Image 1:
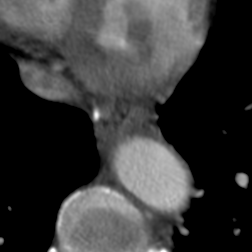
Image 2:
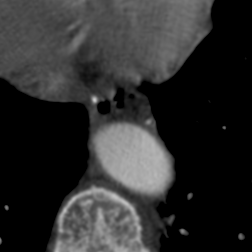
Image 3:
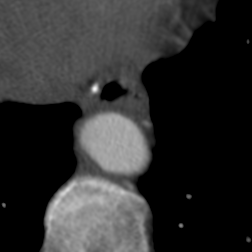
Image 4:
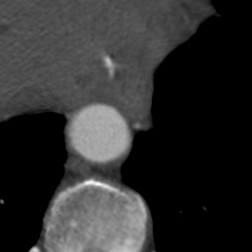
CT angiography of the aorta, axial stack going downward.
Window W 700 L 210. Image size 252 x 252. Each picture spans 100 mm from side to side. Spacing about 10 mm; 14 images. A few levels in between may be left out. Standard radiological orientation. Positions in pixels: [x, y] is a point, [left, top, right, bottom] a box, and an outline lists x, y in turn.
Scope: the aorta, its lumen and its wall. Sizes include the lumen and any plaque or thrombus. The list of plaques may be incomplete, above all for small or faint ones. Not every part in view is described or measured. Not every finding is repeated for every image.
Image 1. Descending thoracic aorta [115, 140, 187, 209]: no aneurysm, dissection or stenosis, short axis about 22 mm (oblique cut).
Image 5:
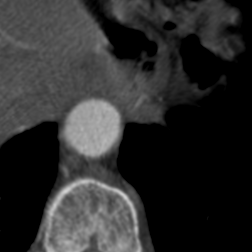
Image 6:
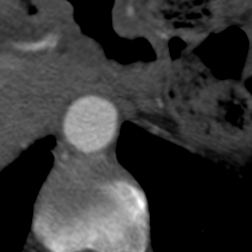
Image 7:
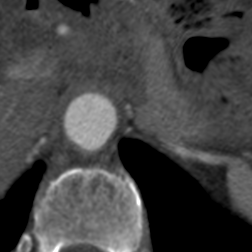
Image 7. Aorta [64, 94, 114, 149]: no aneurysm, dissection or stenosis, diameter about 21 mm.
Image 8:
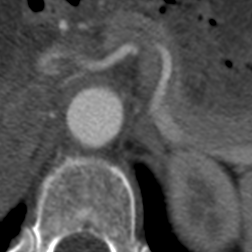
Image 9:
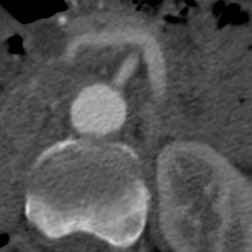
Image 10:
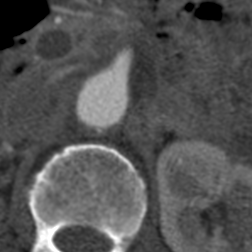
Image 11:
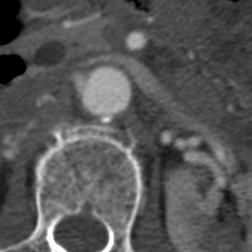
Image 8. Aorta [68, 89, 121, 144]: no aneurysm, dissection or stenosis, about 22 mm across.
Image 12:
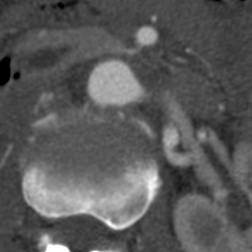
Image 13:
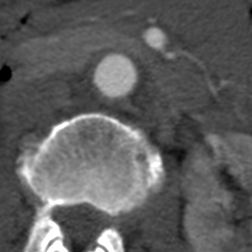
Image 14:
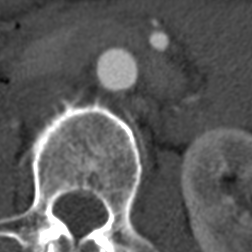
Image 14. Abdominal aorta [90, 42, 141, 93]: single lumen, without aneurysm or stenosis, 21 x 21 mm. Lumen: [116, 69]. Non-calcified plaque or thrombus: [106, 48], along the right anterior wall.
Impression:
No aneurysm, dissection or stenosis on these images. Atherosclerosis, with non-calcified plaque or thrombus.